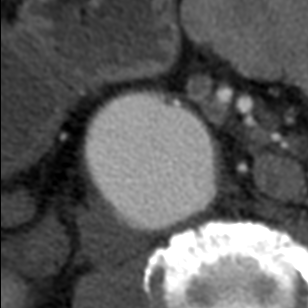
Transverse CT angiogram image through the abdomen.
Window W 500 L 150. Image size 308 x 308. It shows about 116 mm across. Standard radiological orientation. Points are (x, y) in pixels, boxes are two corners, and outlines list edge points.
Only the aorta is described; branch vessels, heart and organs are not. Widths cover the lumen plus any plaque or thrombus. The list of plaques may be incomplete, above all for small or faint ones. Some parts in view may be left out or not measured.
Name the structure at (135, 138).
Patent lumen of the abdominal aorta.
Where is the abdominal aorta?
(85, 92)-(222, 231).
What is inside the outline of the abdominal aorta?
Patent lumen: near 210 HU. Non-calcified plaque or thrombus: (168, 100), on the anterior side; (185, 221), on the left posterior side; (217, 166), on the left side.
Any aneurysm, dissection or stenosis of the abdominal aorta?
Aneurysmal dilatation.
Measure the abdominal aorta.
55 x 48 mm.